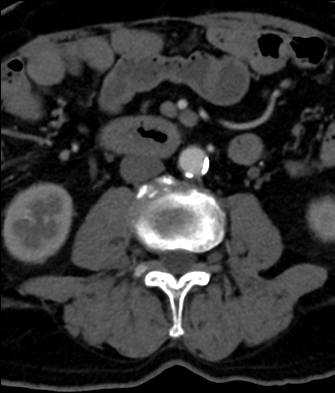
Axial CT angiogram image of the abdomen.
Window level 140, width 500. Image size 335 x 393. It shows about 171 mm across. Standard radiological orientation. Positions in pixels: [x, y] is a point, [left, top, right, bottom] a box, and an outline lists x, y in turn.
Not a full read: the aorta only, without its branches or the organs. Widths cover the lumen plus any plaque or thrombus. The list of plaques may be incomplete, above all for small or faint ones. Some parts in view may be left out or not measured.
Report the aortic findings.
Abdominal aorta [174, 149, 209, 177]: single lumen, without aneurysm or stenosis, 18 x 15 mm. Patent lumen: outline [188, 149, 199, 149, 204, 155, 201, 169, 193, 173, 188, 172, 181, 165, 182, 153]. Non-calcified plaque or thrombus: [177, 158], along the right wall, near 30 HU. Calcified plaque: [189, 175], on the posterior side; [206, 164], on the left side.